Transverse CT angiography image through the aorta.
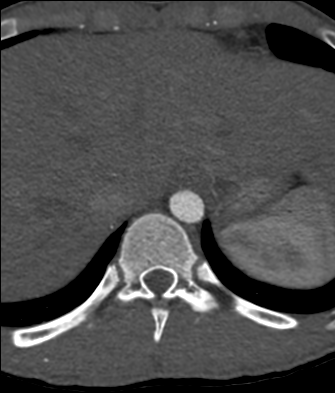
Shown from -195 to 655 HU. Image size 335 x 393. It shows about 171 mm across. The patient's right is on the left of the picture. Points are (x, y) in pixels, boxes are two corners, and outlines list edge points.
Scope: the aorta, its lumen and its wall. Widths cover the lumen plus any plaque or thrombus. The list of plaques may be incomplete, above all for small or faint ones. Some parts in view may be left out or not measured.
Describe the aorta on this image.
Aorta (170, 191)-(202, 222): normal, 18 x 15 mm. Lumen: about 400 HU.